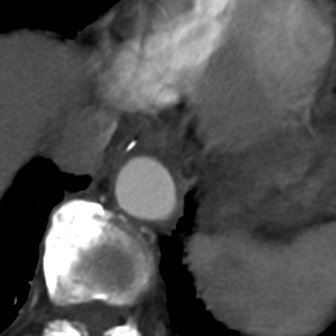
Axial CT angiogram image of the aorta.
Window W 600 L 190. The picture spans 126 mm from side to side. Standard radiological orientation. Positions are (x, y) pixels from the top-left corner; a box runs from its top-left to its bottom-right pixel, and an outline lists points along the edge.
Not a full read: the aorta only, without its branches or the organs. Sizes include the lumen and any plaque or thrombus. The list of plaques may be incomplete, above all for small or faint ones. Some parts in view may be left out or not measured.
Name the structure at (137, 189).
Patent lumen of the aorta.
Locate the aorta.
(118, 160)-(174, 218).
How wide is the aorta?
About 22 mm across.
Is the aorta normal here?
No aneurysm, dissection or stenosis.
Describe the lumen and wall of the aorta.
Patent lumen: about 250 HU.